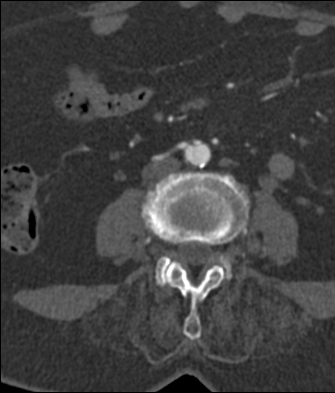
Axial CT angiogram image of the abdomen.
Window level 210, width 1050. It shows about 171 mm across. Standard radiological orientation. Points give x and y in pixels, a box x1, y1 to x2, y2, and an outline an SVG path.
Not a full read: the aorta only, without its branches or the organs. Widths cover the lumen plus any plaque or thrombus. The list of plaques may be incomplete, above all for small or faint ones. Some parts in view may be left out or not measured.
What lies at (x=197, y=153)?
Lumen of the abdominal aorta.
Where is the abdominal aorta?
Outline M196 141L205 144L209 149V158L203 165L193 164L185 155V148Z.
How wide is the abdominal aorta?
About 13 mm across.
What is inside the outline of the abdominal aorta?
Lumen: near 440 HU. Calcified plaque: (x=202, y=165), on the posterior side.
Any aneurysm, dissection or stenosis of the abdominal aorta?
Single lumen, without aneurysm or stenosis.